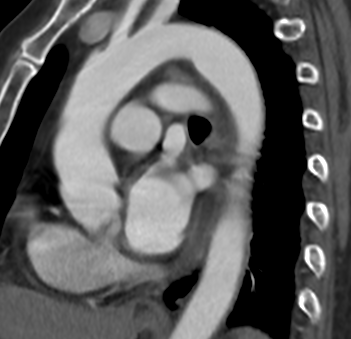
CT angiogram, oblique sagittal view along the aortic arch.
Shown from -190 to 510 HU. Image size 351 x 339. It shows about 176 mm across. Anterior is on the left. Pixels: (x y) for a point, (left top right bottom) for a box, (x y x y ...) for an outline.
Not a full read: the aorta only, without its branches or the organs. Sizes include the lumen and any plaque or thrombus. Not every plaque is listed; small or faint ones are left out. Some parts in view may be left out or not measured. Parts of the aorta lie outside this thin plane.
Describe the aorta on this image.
Aorta from the ascending part to the descending thoracic part: outline (167 15 167 25 197 25 219 32 250 64 261 104 261 125 249 160 247 154 246 163 240 150 238 126 225 98 191 59 174 56 150 69 107 116 101 140 114 171 59 171 54 145 62 115 90 55)
- finding: not aneurysmal, dissected or narrowed
- size: cut off-center by this plane
Aorta from the descending thoracic part to the diaphragm: outline (242 169 252 176 246 180 250 187 246 195 249 230 243 238 242 260 230 303 207 338 171 338 204 276 217 226 231 209 231 191 226 185 239 182 234 175)
- finding: single lumen, without aneurysm or stenosis
- size: up to about 18 mm wide on this picture
- non-calcified plaque or thrombus: outline (249 175 252 178 246 180 250 189 246 195 248 206 244 219 241 217 241 206 238 204 243 191 237 185 232 189 228 187 231 183 239 182)